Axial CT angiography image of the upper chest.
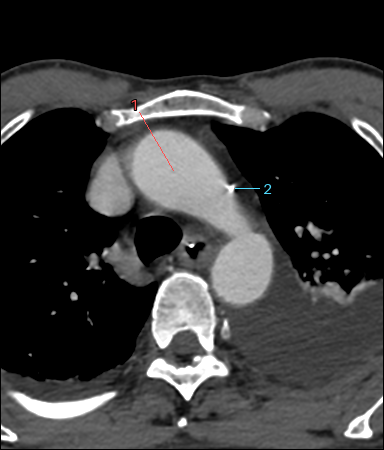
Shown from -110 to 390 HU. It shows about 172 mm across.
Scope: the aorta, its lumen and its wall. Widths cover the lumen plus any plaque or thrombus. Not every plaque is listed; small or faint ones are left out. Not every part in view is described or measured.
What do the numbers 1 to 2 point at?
1. Contrast-filled lumen of the aortic arch.
2. Calcified plaque in the aortic arch.
No aneurysm, dissection or stenosis here. Atherosclerosis, with aortic wall calcification.